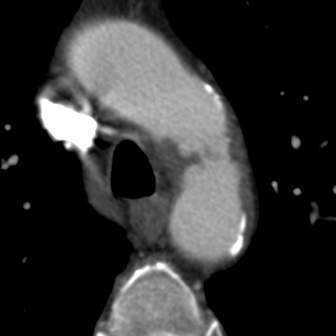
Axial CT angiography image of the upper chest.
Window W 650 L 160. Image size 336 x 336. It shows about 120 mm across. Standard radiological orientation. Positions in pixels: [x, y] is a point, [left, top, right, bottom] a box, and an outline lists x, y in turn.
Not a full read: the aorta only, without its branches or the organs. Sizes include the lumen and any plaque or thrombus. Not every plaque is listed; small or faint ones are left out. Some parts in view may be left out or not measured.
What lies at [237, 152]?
Non-calcified wall material in the aortic arch.
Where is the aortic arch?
Outline [99, 22, 129, 22, 158, 37, 180, 65, 208, 84, 238, 117, 251, 162, 253, 221, 242, 252, 228, 266, 202, 268, 182, 255, 172, 241, 172, 211, 185, 187, 185, 164, 177, 143, 109, 109, 69, 66, 75, 37].
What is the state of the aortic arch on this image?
Not aneurysmal, dissected or narrowed.
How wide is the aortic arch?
Seen along its length, about 30 mm in width.
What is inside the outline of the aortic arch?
Contrast-filled lumen: about 250 HU. Non-calcified wall material: outline [193, 151, 199, 154, 201, 162, 187, 167, 181, 157]; outline [187, 252, 197, 258, 227, 256, 232, 262, 224, 268, 203, 268, 187, 258]; outline [229, 108, 238, 118, 240, 135, 251, 162, 251, 223, 245, 215, 248, 207, 239, 202, 237, 170, 228, 155, 230, 140, 225, 135, 224, 113]. Wall calcification: [208, 88]; [237, 246].